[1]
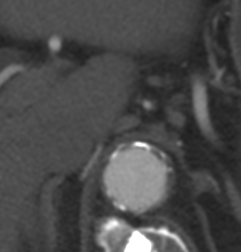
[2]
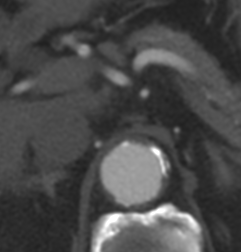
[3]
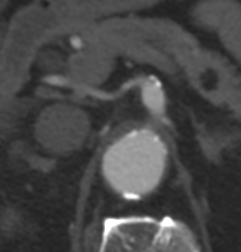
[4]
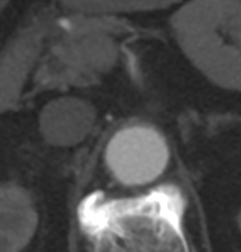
CT angiogram of the aorta, axial stack going downward.
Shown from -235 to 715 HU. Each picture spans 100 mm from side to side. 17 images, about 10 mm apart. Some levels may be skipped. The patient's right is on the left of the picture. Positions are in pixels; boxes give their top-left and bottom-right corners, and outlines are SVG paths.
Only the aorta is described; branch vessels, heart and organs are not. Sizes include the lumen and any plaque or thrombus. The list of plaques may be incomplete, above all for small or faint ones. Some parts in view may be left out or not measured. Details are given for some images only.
Image 2. Aorta x1=97 y1=138 x2=169 y2=210: mildly dilated, measuring 30 by 30 mm. Contrast-filled lumen: (x=131, y=173). Non-calcified wall material: (x=108, y=195), on the right side; (x=163, y=187), on the left posterior side. Calcified plaque: (x=125, y=144), along the anterior wall; (x=156, y=151), along the left anterior wall.
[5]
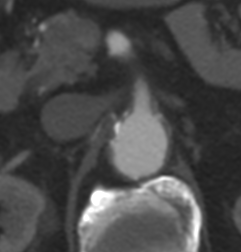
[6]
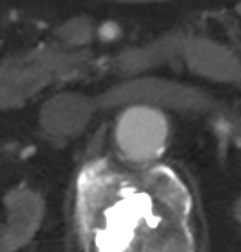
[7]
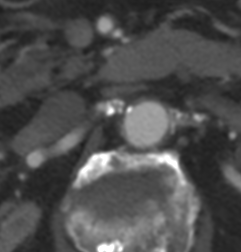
Image 6. Aorta x1=117 y1=107 x2=166 y2=160: no aneurysm, dissection or stenosis, measuring 23 by 21 mm. Calcified plaque: (x=160, y=150), along the left posterior wall.
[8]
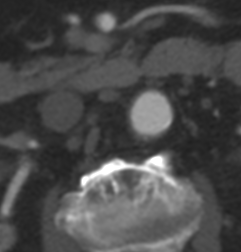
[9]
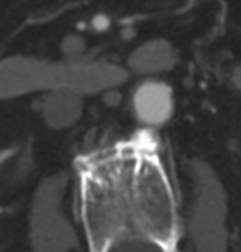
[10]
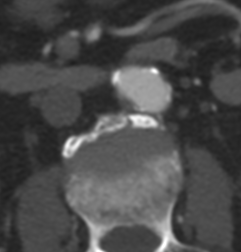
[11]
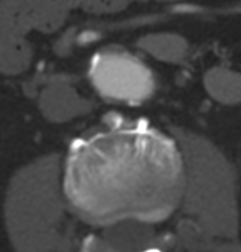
Image 9. Abdominal aorta x1=134 y1=83 x2=172 y2=123: not aneurysmal, dissected or narrowed, 18 x 16 mm.
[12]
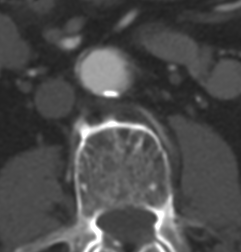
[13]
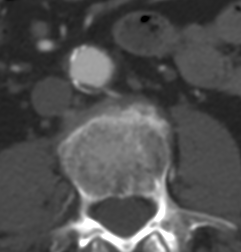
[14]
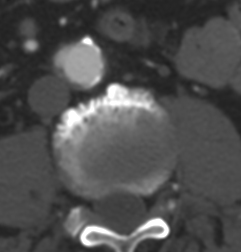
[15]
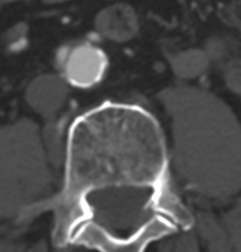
Image 14. Abdominal aorta x1=58 y1=38 x2=106 y2=87: not aneurysmal, dissected or narrowed, 20 x 19 mm. Contrast-filled lumen: (x=81, y=63). Calcified plaque: (x=87, y=41), along the left anterior wall; (x=97, y=78), on the left posterior side.
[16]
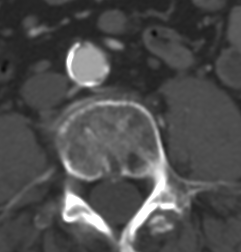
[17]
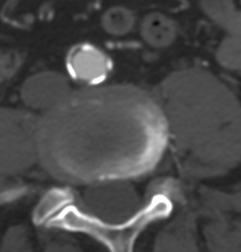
Image 16. Abdominal aorta x1=68 y1=43 x2=111 y2=85: single lumen, without aneurysm or stenosis, diameter about 18 mm. Contrast-filled lumen: (x=89, y=63). Calcified plaque: (x=69, y=59), along the right wall; (x=89, y=83), on the left posterior side.
IMPRESSION
Mild dilatation of the aorta, seen from images 1 to 3. No dissection or stenosis on these images. Calcified and non-calcified wall material.